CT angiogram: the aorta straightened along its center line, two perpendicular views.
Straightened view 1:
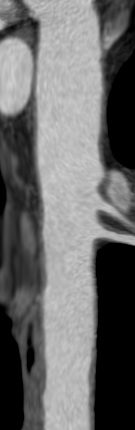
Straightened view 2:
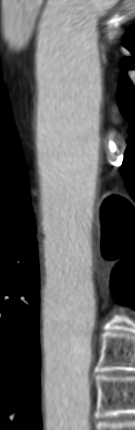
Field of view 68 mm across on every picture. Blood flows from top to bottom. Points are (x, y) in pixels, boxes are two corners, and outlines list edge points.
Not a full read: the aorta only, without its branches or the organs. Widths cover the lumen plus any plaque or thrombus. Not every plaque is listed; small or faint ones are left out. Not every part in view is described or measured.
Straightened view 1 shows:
Aorta from the ascending part to the descending thoracic part (24, 0)-(104, 429): single lumen, without aneurysm or stenosis, greatest width here about 33 mm.
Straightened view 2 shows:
Aorta from the ascending part to the descending thoracic part (36, 0)-(102, 429): not aneurysmal, dissected or narrowed, greatest width here about 32 mm.
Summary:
No aneurysm, dissection or stenosis here.